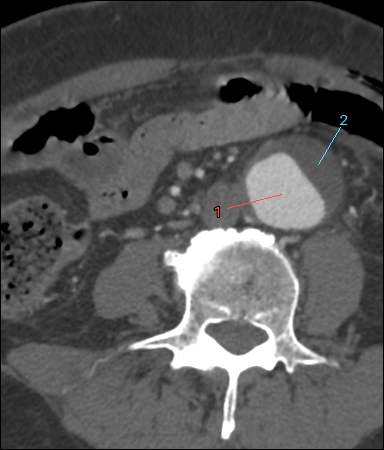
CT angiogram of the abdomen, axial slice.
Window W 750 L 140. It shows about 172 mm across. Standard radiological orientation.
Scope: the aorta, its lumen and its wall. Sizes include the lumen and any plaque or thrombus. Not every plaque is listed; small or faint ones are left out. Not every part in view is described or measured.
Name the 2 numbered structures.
1. Lumen of the abdominal aorta.
2. Non-calcified wall material in the abdominal aorta.
Aneurysm of the abdominal aorta. Non-calcified plaque or thrombus.